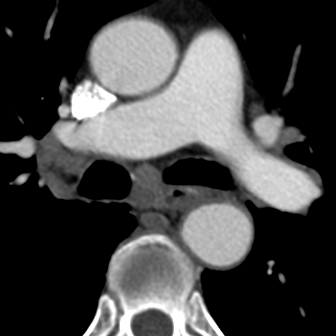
CT angiogram of the chest, axial slice.
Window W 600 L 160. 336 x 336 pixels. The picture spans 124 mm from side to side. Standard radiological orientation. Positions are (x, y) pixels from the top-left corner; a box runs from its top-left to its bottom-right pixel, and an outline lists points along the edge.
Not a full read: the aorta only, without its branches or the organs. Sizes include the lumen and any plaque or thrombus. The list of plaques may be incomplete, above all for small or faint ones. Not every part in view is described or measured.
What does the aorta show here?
Ascending aorta outline (129, 20) (146, 20) (155, 24) (175, 46) (175, 60) (166, 78) (158, 86) (140, 93) (111, 90) (100, 80) (91, 61) (96, 39) (108, 27): single lumen, without aneurysm or stenosis, diameter about 29 mm.
Descending thoracic aorta outline (210, 196) (226, 196) (238, 201) (249, 212) (254, 224) (254, 240) (249, 252) (238, 263) (225, 269) (211, 269) (198, 263) (187, 252) (181, 239) (181, 225) (187, 212) (198, 201): single lumen, without aneurysm or stenosis, diameter about 27 mm. Lumen: (218, 234). Non-calcified wall material: outline (210, 196) (230, 197) (247, 212) (242, 213) (229, 204) (193, 208) (198, 201), on the anterior side, about 70 HU.